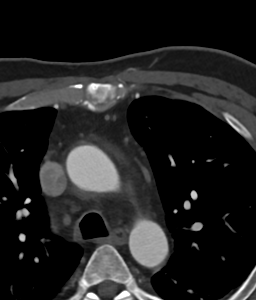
CT angiography of the chest, axial slice.
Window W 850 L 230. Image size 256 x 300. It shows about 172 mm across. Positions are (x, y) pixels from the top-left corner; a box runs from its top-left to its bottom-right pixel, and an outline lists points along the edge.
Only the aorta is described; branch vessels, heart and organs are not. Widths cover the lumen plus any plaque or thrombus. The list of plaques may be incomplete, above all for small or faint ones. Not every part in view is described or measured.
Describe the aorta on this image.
Ascending aorta: (66, 144)-(119, 192)
- finding: no aneurysm, dissection or stenosis
- size: short axis about 29 mm (oblique cut)
- patent lumen: near 380 HU
Descending aorta: (129, 219)-(167, 267)
- finding: not aneurysmal, dissected or narrowed
- size: about 26 mm wide, cut at a slant
- patent lumen: about 340 HU